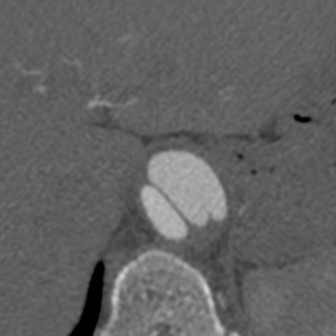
Transverse CT angiography image through the aorta.
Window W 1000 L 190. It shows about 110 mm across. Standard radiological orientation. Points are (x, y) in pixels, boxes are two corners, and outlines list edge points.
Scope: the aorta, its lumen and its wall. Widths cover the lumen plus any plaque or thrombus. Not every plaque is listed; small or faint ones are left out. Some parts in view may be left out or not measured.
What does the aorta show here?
Aorta: (141, 151)-(224, 236)
- finding: dissection
- size: 28 x 26 mm
- true lumen: outline (144, 186) (153, 186) (185, 223) (186, 230) (181, 236) (166, 236) (149, 217) (141, 199), along the right posterior wall
- false lumen: (189, 183), on the left anterior side, about 330 HU